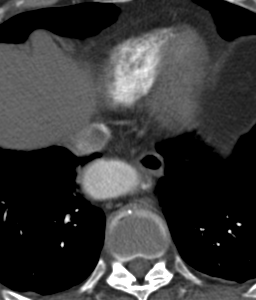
Axial CT angiography image of the chest.
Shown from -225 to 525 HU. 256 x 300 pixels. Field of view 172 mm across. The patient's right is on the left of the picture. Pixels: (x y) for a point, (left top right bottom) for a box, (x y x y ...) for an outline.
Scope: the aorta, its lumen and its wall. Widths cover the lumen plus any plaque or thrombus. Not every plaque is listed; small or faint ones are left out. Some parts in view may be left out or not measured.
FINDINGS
Descending thoracic aorta (83 160 137 198): no aneurysm, dissection or stenosis, about 26 mm wide, cut at a slant. Patent lumen: near 280 HU.
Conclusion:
No aneurysm, dissection or stenosis here.